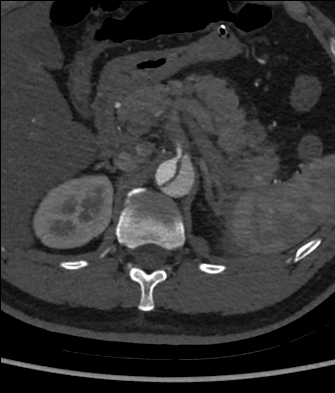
Transverse CT angiography image through the aorta.
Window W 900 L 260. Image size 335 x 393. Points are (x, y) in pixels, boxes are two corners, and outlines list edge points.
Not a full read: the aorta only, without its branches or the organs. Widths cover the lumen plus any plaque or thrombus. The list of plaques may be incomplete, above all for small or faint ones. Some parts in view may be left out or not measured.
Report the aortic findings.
[{"segment": "aorta", "location": "(156, 152)-(193, 195)", "finding": "dissection", "true lumen": "(166, 170), along the right anterior wall", "false lumen": "outline (185, 155) (188, 156) (192, 167) (193, 182) (188, 191) (184, 194) (170, 195) (165, 193) (161, 189) (170, 185) (177, 178) (183, 163) (182, 157), along the left posterior wall, near 280 HU"}]